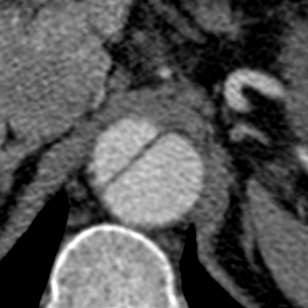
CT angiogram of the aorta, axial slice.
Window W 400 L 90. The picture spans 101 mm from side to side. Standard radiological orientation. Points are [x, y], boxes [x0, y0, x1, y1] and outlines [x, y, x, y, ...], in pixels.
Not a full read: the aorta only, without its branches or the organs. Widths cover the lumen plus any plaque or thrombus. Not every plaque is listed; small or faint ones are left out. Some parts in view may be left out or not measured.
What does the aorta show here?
Aorta [91, 118, 202, 225]: dissection, with two lumens, 38 x 33 mm. True lumen: [119, 145], on the right anterior side. False lumen: outline [169, 134, 183, 138, 202, 161, 202, 188, 196, 191, 198, 198, 177, 219, 154, 225, 126, 223, 107, 204, 105, 187], along the left posterior wall, near 160 HU.